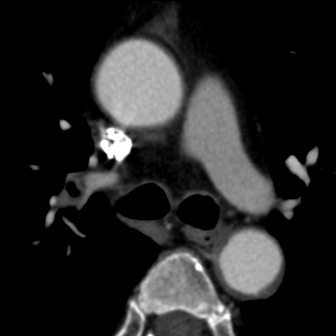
Axial CT angiography image of the chest.
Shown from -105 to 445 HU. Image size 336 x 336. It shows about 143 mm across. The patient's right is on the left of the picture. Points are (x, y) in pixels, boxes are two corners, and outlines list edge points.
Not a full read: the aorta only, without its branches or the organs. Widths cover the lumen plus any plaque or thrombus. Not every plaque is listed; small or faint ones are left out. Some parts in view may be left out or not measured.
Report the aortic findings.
Ascending aorta (96, 39)-(183, 126): borderline in width, below aneurysm size; no dissection or stenosis, 39 x 36 mm. Patent lumen: near 270 HU.
Descending aorta (210, 223)-(286, 299): mildly dilated, 33 x 33 mm. Patent lumen: (250, 261). Non-calcified plaque or thrombus: (215, 256), around most of the circumference, near 30 HU.